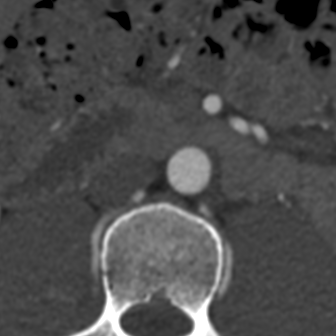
Axial CT angiogram image of the abdomen.
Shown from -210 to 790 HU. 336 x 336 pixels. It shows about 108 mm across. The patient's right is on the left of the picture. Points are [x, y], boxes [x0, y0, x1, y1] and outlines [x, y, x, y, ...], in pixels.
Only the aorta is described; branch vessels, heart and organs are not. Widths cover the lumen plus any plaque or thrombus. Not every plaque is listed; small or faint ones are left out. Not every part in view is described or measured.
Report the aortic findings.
Abdominal aorta [167, 147, 210, 191]: normal, diameter about 14 mm.